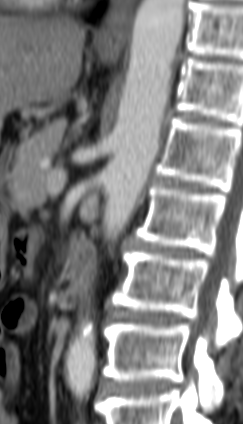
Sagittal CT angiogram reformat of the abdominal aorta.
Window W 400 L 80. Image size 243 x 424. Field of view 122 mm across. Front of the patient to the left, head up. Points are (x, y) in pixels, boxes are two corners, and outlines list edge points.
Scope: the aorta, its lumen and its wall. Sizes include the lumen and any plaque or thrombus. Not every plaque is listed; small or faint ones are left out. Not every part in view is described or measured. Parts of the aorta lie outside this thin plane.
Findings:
Aorta from the descending thoracic part to the abdominal part outline (143, 0) (186, 0) (184, 26) (169, 65) (172, 86) (163, 106) (156, 153) (124, 223) (116, 231) (109, 231) (106, 224) (108, 195) (102, 174) (114, 155) (106, 149) (107, 140) (118, 121) (130, 66) (134, 24): not aneurysmal, dissected or narrowed, greatest width here about 24 mm.
Abdominal aorta (67, 321)-(94, 395): single lumen, without aneurysm or stenosis, up to about 13 mm wide on this picture.
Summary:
No aneurysm, dissection or stenosis here.